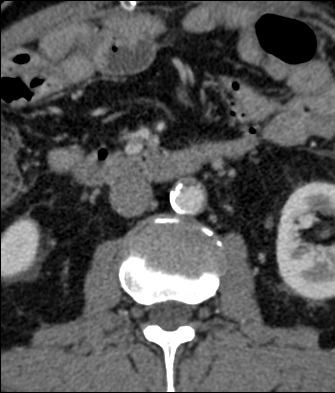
Axial CT angiogram image of the abdomen.
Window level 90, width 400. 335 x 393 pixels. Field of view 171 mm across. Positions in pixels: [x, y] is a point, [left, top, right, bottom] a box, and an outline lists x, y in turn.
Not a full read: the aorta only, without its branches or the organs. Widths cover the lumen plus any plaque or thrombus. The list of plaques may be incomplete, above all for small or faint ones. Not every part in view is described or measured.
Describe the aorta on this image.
Abdominal aorta: [170, 179, 206, 215]
- finding: no aneurysm, dissection or stenosis
- size: diameter about 19 mm
- patent lumen: [191, 200]
- non-calcified plaque or thrombus: outline [184, 179, 194, 179, 199, 184, 186, 188, 182, 182], on the anterior side
- wall calcification: [172, 196], along the right wall